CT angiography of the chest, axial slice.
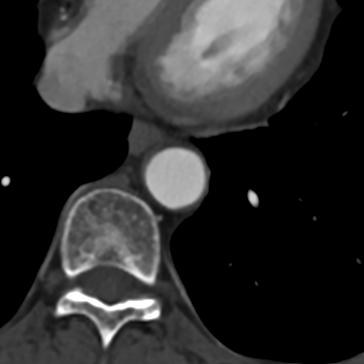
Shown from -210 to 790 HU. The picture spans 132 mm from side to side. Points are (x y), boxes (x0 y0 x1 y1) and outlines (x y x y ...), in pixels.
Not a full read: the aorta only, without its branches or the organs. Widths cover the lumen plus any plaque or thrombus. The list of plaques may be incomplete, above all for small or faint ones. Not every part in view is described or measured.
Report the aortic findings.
Descending aorta (147 150 203 206): no aneurysm, dissection or stenosis, diameter about 21 mm. Patent lumen: near 470 HU.